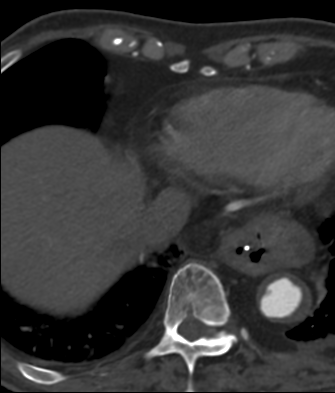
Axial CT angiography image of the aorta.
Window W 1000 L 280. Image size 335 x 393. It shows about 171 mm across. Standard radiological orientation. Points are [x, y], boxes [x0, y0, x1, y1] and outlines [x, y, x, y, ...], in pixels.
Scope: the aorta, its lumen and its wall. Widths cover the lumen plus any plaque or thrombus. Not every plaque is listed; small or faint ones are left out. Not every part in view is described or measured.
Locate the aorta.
[258, 274, 308, 324].
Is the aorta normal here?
Single lumen, without aneurysm or stenosis.
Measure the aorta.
Diameter about 26 mm.
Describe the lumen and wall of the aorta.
Contrast-filled lumen: outline [283, 278, 299, 289, 299, 302, 287, 315, 267, 316, 261, 308, 262, 297, 269, 292, 267, 287, 270, 284], about 540 HU. Non-calcified wall material: [298, 312], nearly circumferential.